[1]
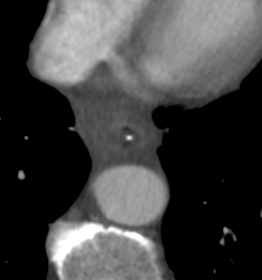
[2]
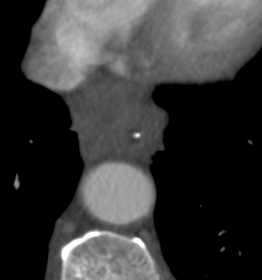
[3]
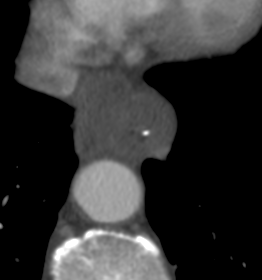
Consecutive axial CT angiography images running from head to feet.
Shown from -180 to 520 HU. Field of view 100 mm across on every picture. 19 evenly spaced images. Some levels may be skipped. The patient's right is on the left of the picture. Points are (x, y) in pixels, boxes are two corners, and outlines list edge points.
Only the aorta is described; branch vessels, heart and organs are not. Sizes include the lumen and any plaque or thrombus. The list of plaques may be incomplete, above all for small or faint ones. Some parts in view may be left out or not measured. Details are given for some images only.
Image 3. Descending thoracic aorta (74, 160)-(140, 221): single lumen, without aneurysm or stenosis, 26 x 23 mm.
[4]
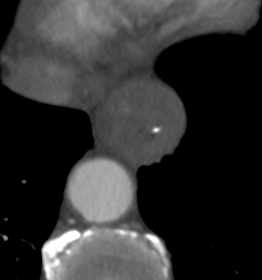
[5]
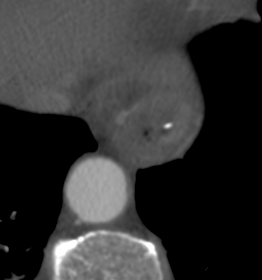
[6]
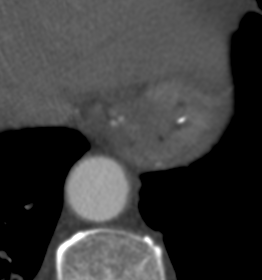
Image 6. Aorta (67, 157)-(126, 221): not aneurysmal, dissected or narrowed, diameter about 24 mm.
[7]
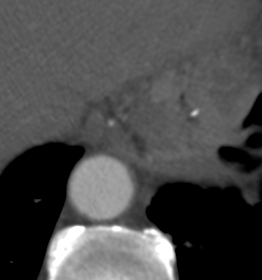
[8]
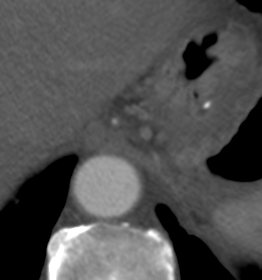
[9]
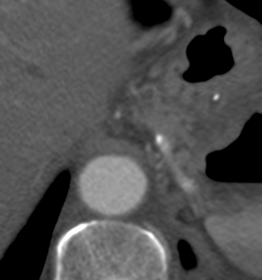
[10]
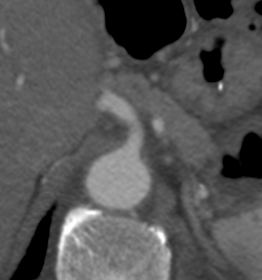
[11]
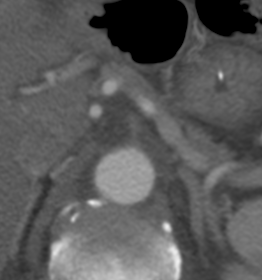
Image 7. Aorta (71, 157)-(131, 219): not aneurysmal, dissected or narrowed, diameter about 24 mm.
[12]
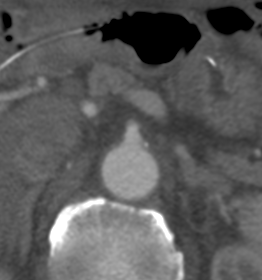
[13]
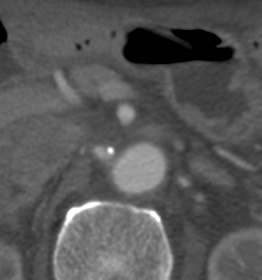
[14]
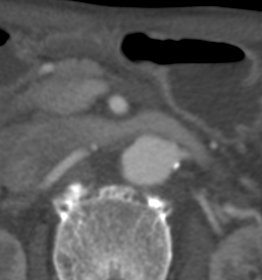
Image 14. Abdominal aorta (118, 136)-(182, 184): no aneurysm, dissection or stenosis, short axis about 19 mm (oblique cut). Non-calcified wall material: (129, 142), on the right anterior side. Wall calcification: (176, 165), along the left wall.
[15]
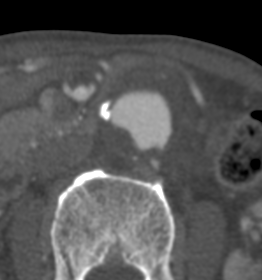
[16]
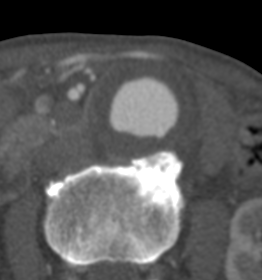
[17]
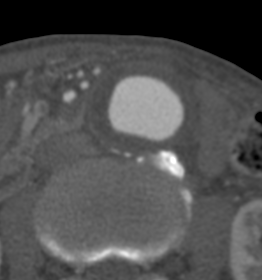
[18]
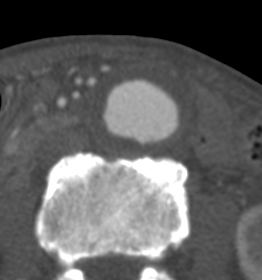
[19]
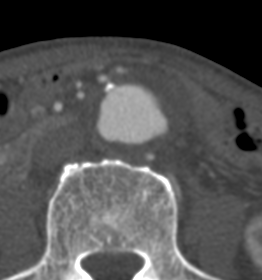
Image 19. Abdominal aorta (85, 69)-(166, 150): aneurysm, measuring 32 by 31 mm. Contrast-filled lumen: (128, 113). Non-calcified wall material: (97, 95), nearly circumferential. Wall calcification: (110, 86), along the right anterior wall.
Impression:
Aneurysm of the abdominal aorta, seen from images 15 to 19, widest on image 15 (short axis about 38 mm). Calcified and non-calcified wall material.